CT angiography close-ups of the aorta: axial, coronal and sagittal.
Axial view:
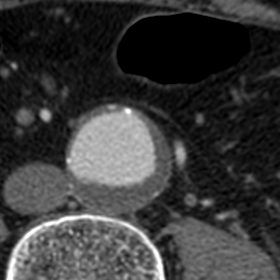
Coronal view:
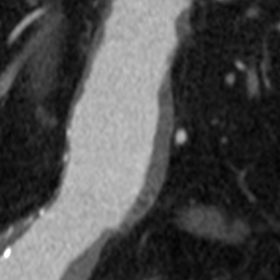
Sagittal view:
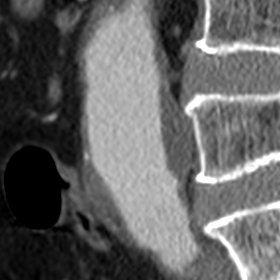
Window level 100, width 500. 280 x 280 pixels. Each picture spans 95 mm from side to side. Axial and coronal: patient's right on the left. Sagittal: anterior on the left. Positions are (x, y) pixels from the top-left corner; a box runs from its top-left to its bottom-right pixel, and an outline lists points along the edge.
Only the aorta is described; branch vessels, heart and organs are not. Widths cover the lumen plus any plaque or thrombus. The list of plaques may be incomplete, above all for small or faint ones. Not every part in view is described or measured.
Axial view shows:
Abdominal aorta (66, 107)-(169, 211): aneurysmal, diameter about 36 mm. Patent lumen: (114, 149). Non-calcified plaque or thrombus: (115, 198), on the posterior side, near 20 HU.
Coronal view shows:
Abdominal aorta (93, 0)-(189, 72): no dissection or stenosis seen; the true width is hard to judge on this cut, cut off-center by this plane.
Abdominal aorta outline (93, 61) (169, 76) (162, 83) (171, 91) (175, 116) (169, 124) (171, 140) (163, 148) (165, 160) (153, 202) (141, 214) (127, 214) (117, 228) (100, 234) (4, 231) (7, 224) (23, 215) (38, 215) (58, 198) (70, 151) (66, 134) (73, 111) (70, 103): aneurysm, greatest width here about 33 mm. Non-calcified plaque or thrombus: (23, 226); (153, 172).
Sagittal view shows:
Abdominal aorta (85, 0)-(159, 88): single lumen, without dissection or stenosis; this cut does not show the true width, only partly in this plane. Non-calcified plaque or thrombus: (104, 9).
Abdominal aorta (84, 77)-(195, 249): aneurysmal dilatation, greatest width here about 34 mm. Patent lumen: (126, 141). Non-calcified plaque or thrombus: (101, 196); (175, 137).
Impression:
Aneurysm of the abdominal aorta. Non-calcified plaque or thrombus.